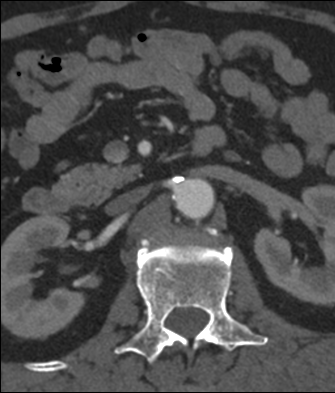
Transverse CT angiogram image through the abdomen.
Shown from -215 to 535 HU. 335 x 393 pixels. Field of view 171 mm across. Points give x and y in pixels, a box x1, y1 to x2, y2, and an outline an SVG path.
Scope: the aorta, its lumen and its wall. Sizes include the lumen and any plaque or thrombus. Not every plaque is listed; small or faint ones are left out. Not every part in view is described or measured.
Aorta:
Abdominal aorta x1=173 y1=176 x2=211 y2=216: no aneurysm, dissection or stenosis, short axis about 18 mm (oblique cut). Wall calcification: (x=180, y=179), along the right anterior wall.
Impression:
No aneurysm, dissection or stenosis here. Atherosclerosis, with calcified plaque.